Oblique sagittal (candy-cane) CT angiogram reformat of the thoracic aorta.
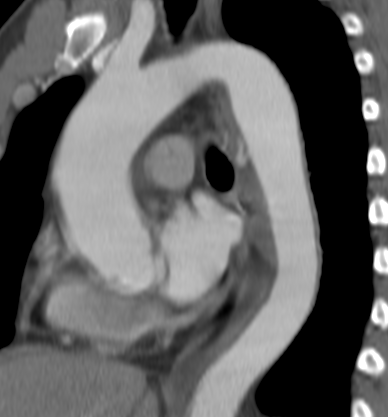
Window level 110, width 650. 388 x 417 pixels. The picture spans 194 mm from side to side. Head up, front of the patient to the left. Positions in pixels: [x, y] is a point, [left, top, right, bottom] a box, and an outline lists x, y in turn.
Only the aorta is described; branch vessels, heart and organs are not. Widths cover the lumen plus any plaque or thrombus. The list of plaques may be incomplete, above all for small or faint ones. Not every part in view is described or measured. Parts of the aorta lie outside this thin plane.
Aorta:
Aorta from the ascending part to the descending thoracic part outline [211, 43, 255, 50, 283, 81, 319, 236, 313, 304, 243, 391, 232, 416, 192, 416, 193, 406, 209, 370, 268, 302, 275, 236, 225, 81, 198, 82, 146, 133, 128, 161, 126, 181, 158, 272, 100, 272, 73, 252, 54, 177, 73, 113, 114, 50, 139, 53, 137, 64, 144, 70]: borderline in width in the ascending part, below aneurysm size; no dissection or stenosis, up to about 36 mm wide on this picture. Non-calcified wall material: [310, 195]; [314, 220]; [317, 241].
Summary:
Borderline calibre of the ascending aorta. Non-calcified plaque or thrombus.